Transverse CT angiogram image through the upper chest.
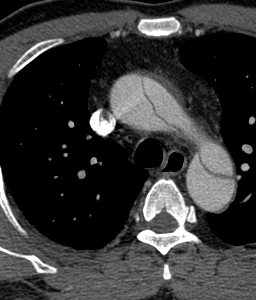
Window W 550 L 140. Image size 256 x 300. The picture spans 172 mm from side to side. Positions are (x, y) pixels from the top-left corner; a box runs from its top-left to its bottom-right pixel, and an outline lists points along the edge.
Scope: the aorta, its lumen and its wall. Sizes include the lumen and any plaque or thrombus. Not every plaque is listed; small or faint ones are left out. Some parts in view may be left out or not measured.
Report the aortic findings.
Aortic arch outline (131, 74) (152, 79) (163, 87) (191, 122) (196, 134) (204, 136) (226, 153) (232, 168) (234, 189) (229, 200) (217, 210) (204, 209) (190, 195) (187, 173) (199, 149) (194, 137) (171, 129) (137, 128) (113, 117) (112, 89) (121, 77): dissected, with a true and a false lumen, cut lengthwise, about 33 mm wide. True lumen: (212, 154), about 200 HU. False lumen: outline (124, 76) (127, 76) (144, 90) (143, 94) (151, 104) (154, 114) (164, 120) (167, 125) (171, 125) (171, 128) (166, 130) (142, 129) (114, 117) (111, 106) (111, 93) (116, 82); outline (196, 154) (199, 156) (198, 159) (204, 170) (209, 174) (220, 177) (221, 179) (232, 179) (234, 181) (234, 189) (229, 200) (217, 210) (204, 209) (190, 195) (187, 173) (191, 161).